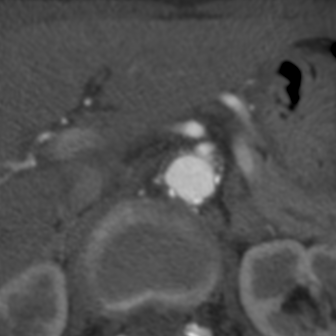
Axial CT angiogram image of the aorta.
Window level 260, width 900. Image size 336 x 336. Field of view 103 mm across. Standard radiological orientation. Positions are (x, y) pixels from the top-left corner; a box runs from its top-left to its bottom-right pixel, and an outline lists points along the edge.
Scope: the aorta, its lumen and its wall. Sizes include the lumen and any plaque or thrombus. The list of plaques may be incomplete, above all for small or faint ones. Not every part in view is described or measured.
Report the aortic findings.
Aorta outline (189, 139) (213, 143) (229, 165) (225, 190) (202, 206) (178, 201) (163, 179) (167, 154): not aneurysmal, dissected or narrowed, about 21 mm across. Contrast-filled lumen: outline (202, 144) (203, 155) (212, 168) (208, 173) (215, 184) (214, 194) (200, 199) (171, 194) (165, 174) (179, 158) (196, 156), near 460 HU. Non-calcified wall material: (190, 147), on the right anterior side; (222, 184), along the left wall.